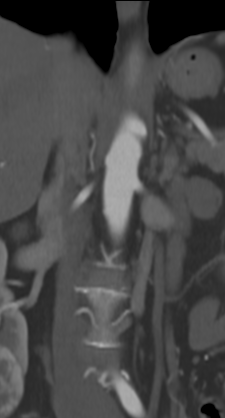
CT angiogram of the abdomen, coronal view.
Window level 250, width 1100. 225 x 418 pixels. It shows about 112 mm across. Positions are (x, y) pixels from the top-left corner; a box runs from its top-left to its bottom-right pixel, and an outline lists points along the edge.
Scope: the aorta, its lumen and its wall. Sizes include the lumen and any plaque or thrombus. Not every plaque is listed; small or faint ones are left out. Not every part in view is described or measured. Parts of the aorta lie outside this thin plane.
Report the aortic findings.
Abdominal aorta (103, 115)-(142, 236): no aneurysm, dissection or stenosis, greatest width here about 16 mm.